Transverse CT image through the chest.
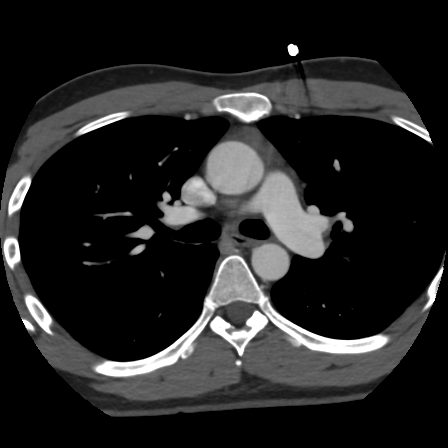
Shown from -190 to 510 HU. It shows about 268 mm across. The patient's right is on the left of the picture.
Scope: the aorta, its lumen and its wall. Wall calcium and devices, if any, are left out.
In view: ascending aorta and descending thoracic aorta.
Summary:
This is an arterial-phase CT angiogram. Attenuation in the aorta is near 260 HU. Normal aorta.